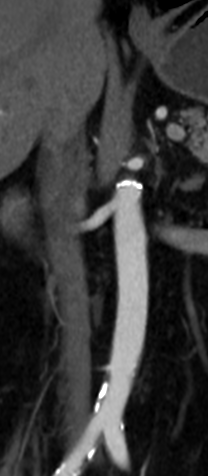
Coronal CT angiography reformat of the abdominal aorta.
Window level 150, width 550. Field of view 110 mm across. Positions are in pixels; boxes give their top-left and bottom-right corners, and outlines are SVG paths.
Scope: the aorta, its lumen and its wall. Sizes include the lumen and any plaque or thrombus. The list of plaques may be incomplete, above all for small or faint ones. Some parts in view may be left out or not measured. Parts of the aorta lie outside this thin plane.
Aorta:
Abdominal aorta outline M124 179L137 181L142 186L137 206L145 234V324L134 368L135 376L131 377L121 410L122 432H85L95 414V404L107 380L105 374L112 359L119 284L116 212L110 211V203L117 195L116 184Z: no aneurysm, dissection or stenosis, cut off-center by this plane. Wall calcification: (x=102, y=393); (x=121, y=426); (x=139, y=186).
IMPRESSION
No aneurysm, dissection or stenosis here. Atherosclerosis, with calcified plaque.